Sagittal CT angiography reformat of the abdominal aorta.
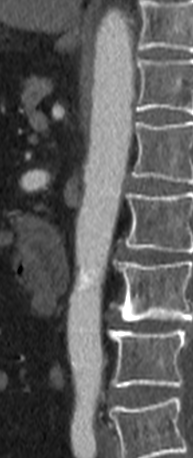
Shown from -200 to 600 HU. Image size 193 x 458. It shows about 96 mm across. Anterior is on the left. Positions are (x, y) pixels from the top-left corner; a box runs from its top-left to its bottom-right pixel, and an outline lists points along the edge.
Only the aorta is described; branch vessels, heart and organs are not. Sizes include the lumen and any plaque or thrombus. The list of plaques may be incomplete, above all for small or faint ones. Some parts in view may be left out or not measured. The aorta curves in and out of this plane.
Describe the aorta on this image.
Aorta from the descending thoracic part to the abdominal part outline (114, 9) (128, 10) (136, 30) (130, 40) (131, 133) (99, 284) (99, 391) (92, 416) (74, 416) (78, 395) (69, 351) (70, 298) (80, 268) (76, 242) (92, 143) (97, 32) (108, 15) (106, 10): no aneurysm, dissection or stenosis, cut off-center by this plane. Non-calcified wall material: outline (121, 9) (126, 10) (127, 16) (131, 18) (131, 23) (136, 30) (134, 39) (131, 39) (129, 35), about 120 HU. Wall calcification: (84, 274).